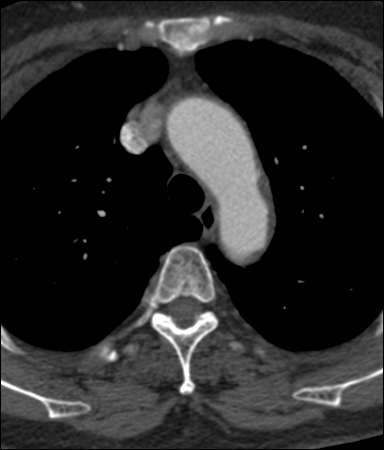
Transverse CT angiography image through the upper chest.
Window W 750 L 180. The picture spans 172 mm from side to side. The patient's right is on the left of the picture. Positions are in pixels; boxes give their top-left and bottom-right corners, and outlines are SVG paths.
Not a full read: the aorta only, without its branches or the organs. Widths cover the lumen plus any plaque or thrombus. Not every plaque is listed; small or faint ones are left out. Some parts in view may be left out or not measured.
Aorta:
Aortic arch outline M190 98L211 101L227 110L245 132L252 154L266 174V186L273 208L272 240L266 255L251 266L234 263L227 256L221 236L218 200L210 188L183 161L168 137V114L179 102Z: single lumen, without aneurysm or stenosis, cut lengthwise, about 30 mm wide. Non-calcified plaque or thrombus: outline M261 170L266 174L265 185L273 208L272 240L266 255L258 263L242 266L234 263L232 258L241 260L262 248L266 241L269 211L257 185Z.
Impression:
No aneurysm, dissection or stenosis here. Atherosclerosis, with non-calcified plaque or thrombus.